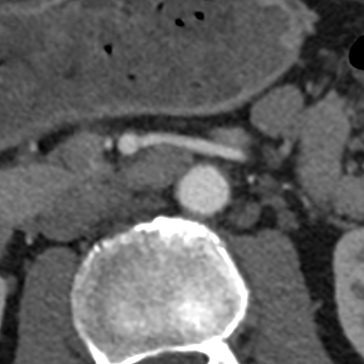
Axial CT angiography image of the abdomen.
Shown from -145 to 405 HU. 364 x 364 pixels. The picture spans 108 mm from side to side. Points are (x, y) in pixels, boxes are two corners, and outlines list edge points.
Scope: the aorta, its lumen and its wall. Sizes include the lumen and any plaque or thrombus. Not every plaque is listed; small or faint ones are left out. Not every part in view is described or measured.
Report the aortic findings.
Abdominal aorta: outline (195, 167) (212, 167) (226, 181) (226, 201) (210, 213) (189, 209) (179, 199) (179, 184)
- finding: single lumen, without aneurysm or stenosis
- size: diameter about 14 mm
- lumen: near 260 HU